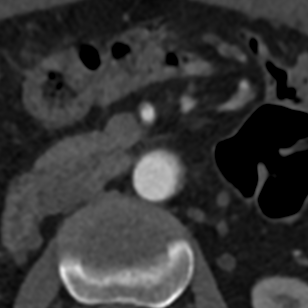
Transverse CT angiography image through the abdomen.
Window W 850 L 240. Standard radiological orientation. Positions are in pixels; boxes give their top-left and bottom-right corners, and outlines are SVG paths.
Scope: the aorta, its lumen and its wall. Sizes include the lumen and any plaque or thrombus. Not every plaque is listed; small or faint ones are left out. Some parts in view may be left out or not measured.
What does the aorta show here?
Abdominal aorta outline M157 154L173 164V185L162 198H146L135 187V169L147 155Z: no aneurysm, dissection or stenosis.